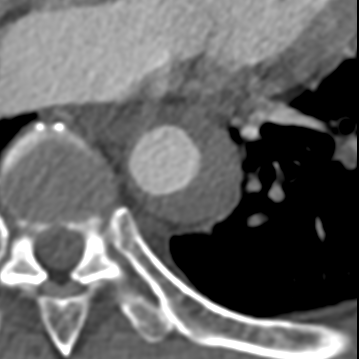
Transverse CT angiography image through the chest.
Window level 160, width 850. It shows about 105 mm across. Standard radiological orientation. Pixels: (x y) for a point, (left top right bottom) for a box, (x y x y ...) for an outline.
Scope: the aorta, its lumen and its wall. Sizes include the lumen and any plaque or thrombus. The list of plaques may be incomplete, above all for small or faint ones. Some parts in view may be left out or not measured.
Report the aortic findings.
Descending thoracic aorta (126 108 238 222): non-enhancing thickening of the wall that narrows the lumen, diameter about 34 mm. Contrast-filled lumen: outline (159 127 182 129 197 148 199 167 182 188 152 195 131 174 129 162 142 135), on the right side, taking 35% of the vessel's area. Wall thickening: (215 185), nearly circumferential.